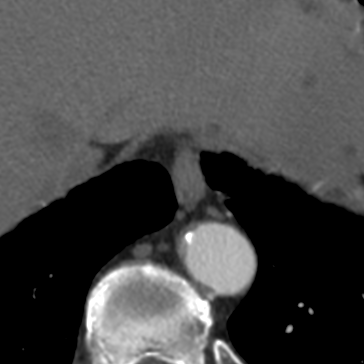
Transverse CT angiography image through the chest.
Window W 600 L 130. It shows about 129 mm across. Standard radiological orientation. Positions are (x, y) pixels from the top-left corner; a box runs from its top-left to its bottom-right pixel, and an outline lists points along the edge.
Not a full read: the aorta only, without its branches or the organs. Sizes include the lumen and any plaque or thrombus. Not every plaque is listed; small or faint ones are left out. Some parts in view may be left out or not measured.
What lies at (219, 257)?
Lumen of the descending aorta.
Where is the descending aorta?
(178, 222)-(254, 293).
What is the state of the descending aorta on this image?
Not aneurysmal, dissected or narrowed.
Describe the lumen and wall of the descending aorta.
Lumen: about 250 HU. Non-calcified wall material: (189, 227), on the right anterior side, about 50 HU.
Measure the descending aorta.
About 22 mm wide, cut at a slant.